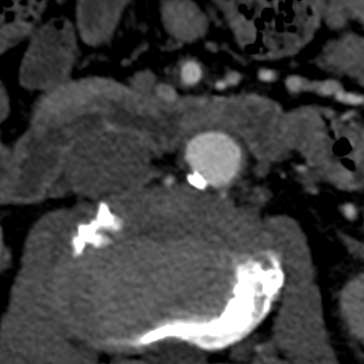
Axial CT angiogram image of the abdomen.
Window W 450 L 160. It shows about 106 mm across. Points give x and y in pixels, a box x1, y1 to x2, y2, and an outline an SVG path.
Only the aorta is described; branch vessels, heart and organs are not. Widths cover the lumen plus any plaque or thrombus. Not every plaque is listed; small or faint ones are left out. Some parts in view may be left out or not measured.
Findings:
Abdominal aorta x1=183 y1=131 x2=242 y2=190: single lumen, without aneurysm or stenosis, 18 x 17 mm. Patent lumen: (x=214, y=157), about 220 HU. Wall calcification: (x=193, y=180), on the right posterior side.
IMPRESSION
No aneurysm, dissection or stenosis here. Atherosclerosis, with aortic wall calcification.